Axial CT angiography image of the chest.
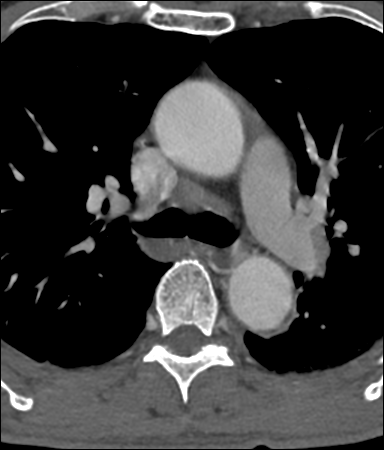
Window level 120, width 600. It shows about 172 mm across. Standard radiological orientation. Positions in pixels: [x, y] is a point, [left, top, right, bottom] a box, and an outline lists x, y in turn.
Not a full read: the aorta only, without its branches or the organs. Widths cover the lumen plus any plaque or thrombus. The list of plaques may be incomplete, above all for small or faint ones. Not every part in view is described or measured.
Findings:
Ascending aorta [155, 81, 243, 176]: borderline in width, below aneurysm size; no dissection or stenosis, short axis about 38 mm (oblique cut). Lumen: near 230 HU.
Descending aorta [228, 257, 291, 329]: mildly dilated, measuring 33 by 28 mm. Lumen: near 210 HU.
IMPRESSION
Borderline calibre of the ascending aorta. Mild dilatation of the descending aorta.